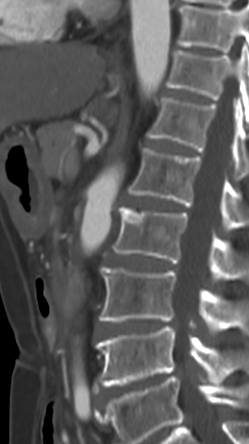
CT angiogram of the abdomen, sagittal view.
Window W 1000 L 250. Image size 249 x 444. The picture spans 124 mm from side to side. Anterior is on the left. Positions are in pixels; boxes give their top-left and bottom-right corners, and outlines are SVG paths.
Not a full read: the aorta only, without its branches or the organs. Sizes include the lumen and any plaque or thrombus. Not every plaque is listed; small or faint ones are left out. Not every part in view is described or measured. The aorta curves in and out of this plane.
Findings:
Aorta from the descending thoracic part to the diaphragm x1=131 y1=0 x2=169 y2=89: not aneurysmal, dissected or narrowed, greatest width here about 20 mm.
Abdominal aorta x1=82 y1=171 x2=118 y2=248: not aneurysmal, dissected or narrowed, only partly in this plane.
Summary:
No aneurysm, dissection or stenosis here.